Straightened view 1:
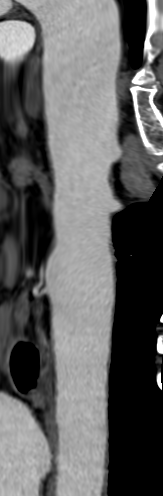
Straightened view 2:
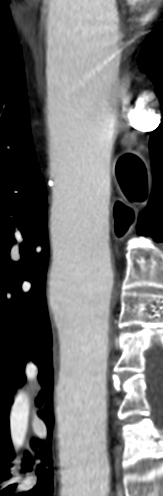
CT angiography: the aorta straightened along its center line, two perpendicular views.
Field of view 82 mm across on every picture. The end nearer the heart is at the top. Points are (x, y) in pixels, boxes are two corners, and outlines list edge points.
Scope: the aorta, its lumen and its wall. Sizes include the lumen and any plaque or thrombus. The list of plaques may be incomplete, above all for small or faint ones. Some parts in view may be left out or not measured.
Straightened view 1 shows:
Aorta from the ascending part to the descending thoracic part outline (36, 0) (118, 0) (121, 21) (113, 81) (114, 148) (105, 179) (114, 209) (106, 216) (112, 299) (103, 397) (104, 495) (57, 495) (58, 361) (55, 310) (46, 270) (58, 242) (54, 207) (58, 188) (45, 109) (43, 22) (22, 5): borderline calibre in the ascending part; not dissected or narrowed, up to about 37 mm wide on this picture. Non-calcified wall material: (103, 489), near 50 HU.
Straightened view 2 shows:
Aorta from the ascending part to the descending thoracic part (41, 0)-(123, 495): no dissection or stenosis seen; the true width is hard to judge on this cut, up to about 34 mm wide on this picture. Non-calcified wall material: (57, 355); (58, 465). Wall calcification: (50, 183).
IMPRESSION
Borderline calibre of the ascending aorta. Atherosclerosis, with calcified plaque and non-calcified plaque or thrombus.